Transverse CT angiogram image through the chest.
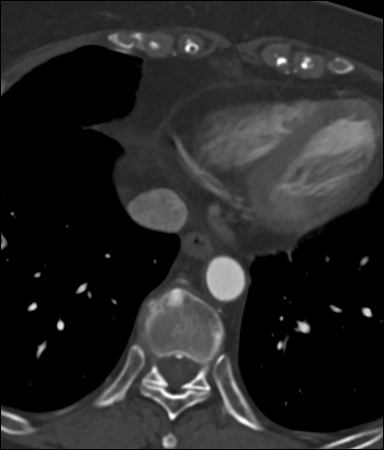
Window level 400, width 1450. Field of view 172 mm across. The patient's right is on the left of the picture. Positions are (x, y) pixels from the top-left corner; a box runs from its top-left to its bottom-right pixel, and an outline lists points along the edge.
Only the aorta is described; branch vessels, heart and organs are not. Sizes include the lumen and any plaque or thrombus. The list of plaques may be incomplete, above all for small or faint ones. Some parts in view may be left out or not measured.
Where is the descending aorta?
(203, 257)-(245, 300).
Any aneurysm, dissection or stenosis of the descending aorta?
Not aneurysmal, dissected or narrowed.
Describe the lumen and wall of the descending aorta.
Contrast-filled lumen: near 690 HU.
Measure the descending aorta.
Diameter about 20 mm.